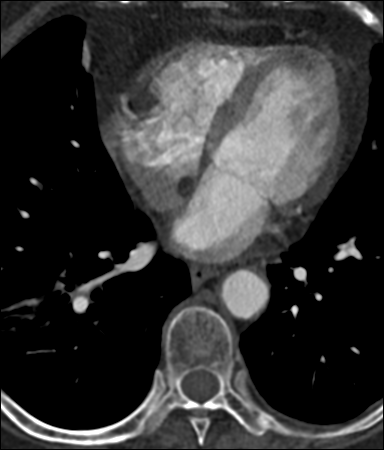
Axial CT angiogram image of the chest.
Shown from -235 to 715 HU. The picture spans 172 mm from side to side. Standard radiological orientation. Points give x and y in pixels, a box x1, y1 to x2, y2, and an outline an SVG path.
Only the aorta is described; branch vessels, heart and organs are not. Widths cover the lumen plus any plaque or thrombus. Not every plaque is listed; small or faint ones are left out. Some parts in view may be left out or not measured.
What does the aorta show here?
Descending aorta: x1=221 y1=266 x2=269 y2=318
- finding: not aneurysmal, dissected or narrowed
- size: 24 x 22 mm
- lumen: about 400 HU